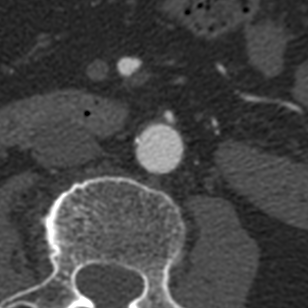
CT angiogram of the abdomen, axial slice.
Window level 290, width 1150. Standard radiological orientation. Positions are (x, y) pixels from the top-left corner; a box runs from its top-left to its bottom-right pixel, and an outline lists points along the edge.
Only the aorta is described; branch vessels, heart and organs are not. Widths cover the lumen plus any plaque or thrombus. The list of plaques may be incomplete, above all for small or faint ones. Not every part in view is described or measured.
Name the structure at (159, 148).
Patent lumen of the abdominal aorta.
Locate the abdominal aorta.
(136, 124)-(182, 172).
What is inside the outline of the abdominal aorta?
Patent lumen: about 490 HU.
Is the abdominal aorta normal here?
No aneurysm, dissection or stenosis.